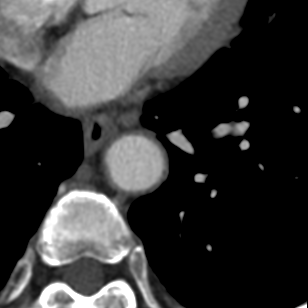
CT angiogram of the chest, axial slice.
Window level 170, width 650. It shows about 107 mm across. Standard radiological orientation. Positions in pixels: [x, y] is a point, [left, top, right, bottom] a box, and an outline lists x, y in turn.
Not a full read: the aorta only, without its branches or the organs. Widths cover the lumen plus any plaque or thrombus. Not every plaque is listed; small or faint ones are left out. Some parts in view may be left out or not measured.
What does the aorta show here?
[{"segment": "descending thoracic aorta", "location": "[108, 135, 167, 193]", "finding": "no aneurysm, dissection or stenosis", "size": "about 21 mm across", "patent lumen": "outline [126, 136, 145, 138, 159, 152, 161, 170, 145, 187, 122, 187, 112, 176, 109, 152], about 280 HU", "non-calcified wall material": "[158, 181], on the left posterior side, about 80 HU"}]